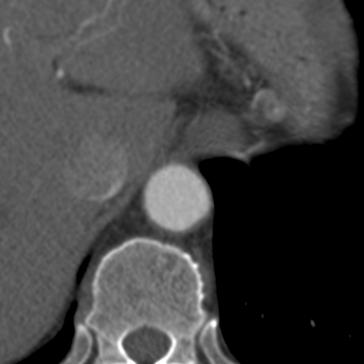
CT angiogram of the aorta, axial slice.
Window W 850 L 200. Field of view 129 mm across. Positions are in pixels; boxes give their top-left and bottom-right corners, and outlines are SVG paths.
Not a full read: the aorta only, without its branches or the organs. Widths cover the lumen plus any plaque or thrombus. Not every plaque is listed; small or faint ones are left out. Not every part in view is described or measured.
Findings:
Aorta x1=144 y1=164 x2=207 y2=229: no aneurysm, dissection or stenosis, diameter about 23 mm.
Summary:
No aneurysm, dissection or stenosis here.